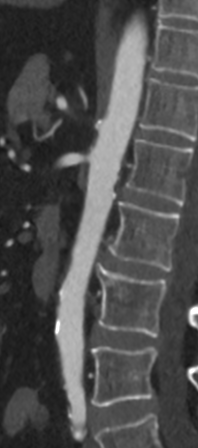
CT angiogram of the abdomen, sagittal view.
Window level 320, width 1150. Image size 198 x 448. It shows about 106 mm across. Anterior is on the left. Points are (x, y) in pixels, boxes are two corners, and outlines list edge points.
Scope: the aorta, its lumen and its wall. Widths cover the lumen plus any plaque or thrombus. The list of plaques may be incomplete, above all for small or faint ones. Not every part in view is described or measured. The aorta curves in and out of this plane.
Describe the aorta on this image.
Aorta from the descending thoracic part to the abdominal part outline (134, 20) (146, 35) (141, 94) (117, 172) (115, 200) (83, 295) (81, 383) (85, 405) (71, 405) (54, 334) (61, 274) (71, 265) (86, 202) (87, 157) (97, 150) (98, 132) (93, 131) (93, 125) (106, 116) (117, 50): not aneurysmal, dissected or narrowed, up to about 18 mm wide on this picture. Non-calcified plaque or thrombus: (64, 274). Calcified plaque: (57, 330).